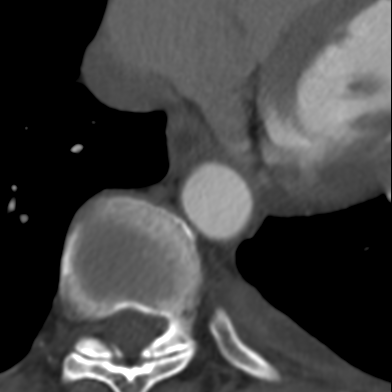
Transverse CT angiogram image through the chest.
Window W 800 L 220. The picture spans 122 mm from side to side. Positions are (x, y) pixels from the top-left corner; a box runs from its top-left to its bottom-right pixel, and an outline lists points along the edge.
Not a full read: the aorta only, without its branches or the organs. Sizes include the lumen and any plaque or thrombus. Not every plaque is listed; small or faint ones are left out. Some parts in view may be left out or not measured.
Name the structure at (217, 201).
Lumen of the descending aorta.
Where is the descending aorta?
(183, 165)-(251, 236).
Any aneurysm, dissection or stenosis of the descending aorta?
Single lumen, without aneurysm or stenosis.
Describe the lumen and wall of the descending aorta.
Lumen: about 340 HU.
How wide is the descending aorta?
23 x 20 mm.